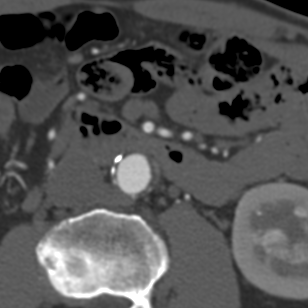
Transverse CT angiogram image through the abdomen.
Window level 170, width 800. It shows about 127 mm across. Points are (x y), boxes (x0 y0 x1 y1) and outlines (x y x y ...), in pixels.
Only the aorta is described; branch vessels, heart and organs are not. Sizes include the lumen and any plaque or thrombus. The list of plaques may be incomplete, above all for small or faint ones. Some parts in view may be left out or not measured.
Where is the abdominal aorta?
(110 154 150 193).
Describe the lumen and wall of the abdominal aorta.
Contrast-filled lumen: near 360 HU. Wall calcification: (113 170), along the right wall; (118 158), on the right anterior side.
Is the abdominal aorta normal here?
Not aneurysmal, dissected or narrowed.
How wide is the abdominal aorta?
About 17 mm across.